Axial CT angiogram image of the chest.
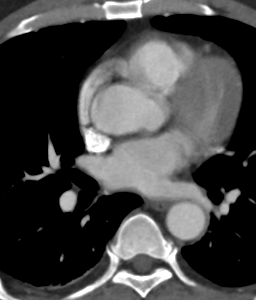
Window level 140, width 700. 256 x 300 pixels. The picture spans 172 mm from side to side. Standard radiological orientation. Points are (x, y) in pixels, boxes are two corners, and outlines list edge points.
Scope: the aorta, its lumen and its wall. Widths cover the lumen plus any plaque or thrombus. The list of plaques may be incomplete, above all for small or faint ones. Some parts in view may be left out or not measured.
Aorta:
Ascending aorta (91, 85)-(163, 133): no aneurysm, dissection or stenosis, about 32 mm wide, cut at a slant.
Descending thoracic aorta (168, 203)-(204, 238): unremarkable, measuring 25 by 24 mm.
IMPRESSION
No aneurysm, dissection or stenosis here.